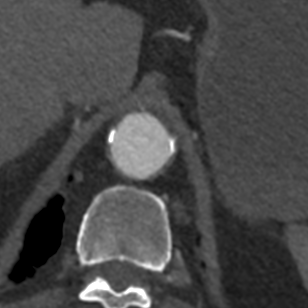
Axial CT angiography image of the aorta.
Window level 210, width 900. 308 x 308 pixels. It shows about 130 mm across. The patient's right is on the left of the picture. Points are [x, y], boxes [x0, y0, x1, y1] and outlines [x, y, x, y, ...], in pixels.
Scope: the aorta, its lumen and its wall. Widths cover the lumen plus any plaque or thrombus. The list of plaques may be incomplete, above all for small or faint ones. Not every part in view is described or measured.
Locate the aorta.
Outline [136, 114, 148, 114, 164, 122, 176, 142, 176, 151, 170, 162, 155, 175, 134, 176, 123, 171, 115, 162, 109, 146, 110, 132, 128, 115].
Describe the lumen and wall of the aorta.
Contrast-filled lumen: near 350 HU. Wall calcification: [110, 139], along the right wall; [172, 145], on the left side.
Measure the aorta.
28 x 26 mm.
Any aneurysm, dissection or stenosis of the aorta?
No aneurysm, dissection or stenosis.